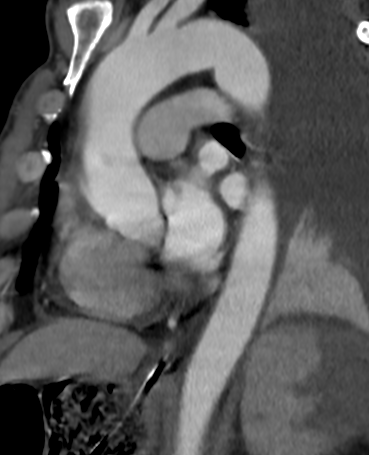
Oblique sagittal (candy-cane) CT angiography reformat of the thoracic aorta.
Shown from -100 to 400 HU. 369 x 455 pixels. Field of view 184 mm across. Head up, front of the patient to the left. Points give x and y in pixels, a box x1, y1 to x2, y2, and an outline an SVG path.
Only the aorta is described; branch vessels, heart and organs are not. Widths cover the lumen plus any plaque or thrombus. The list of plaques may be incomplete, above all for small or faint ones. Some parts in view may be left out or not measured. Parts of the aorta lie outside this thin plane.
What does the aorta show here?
Aorta from the ascending part to the descending thoracic part: outline M200 19L229 24L258 49L268 75L264 103L251 110L232 98L217 82L213 68L182 73L154 93L136 115L131 128L136 152L135 178H85L83 150L90 105L88 87L104 57L130 37L163 27H184Z
- finding: single lumen, without dissection or stenosis; this cut does not show the true width
- size: only partly in this plane
Aorta from the descending thoracic part to the diaphragm: outline M260 185L269 190L276 223L274 260L268 286L249 337L205 420L198 454H178L186 374L226 288L243 218L248 213V199Z
- finding: not aneurysmal, dissected or narrowed
- size: up to about 20 mm wide on this picture